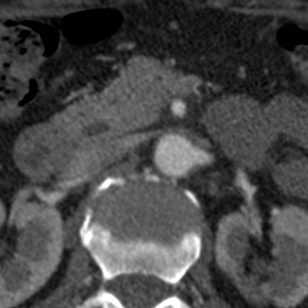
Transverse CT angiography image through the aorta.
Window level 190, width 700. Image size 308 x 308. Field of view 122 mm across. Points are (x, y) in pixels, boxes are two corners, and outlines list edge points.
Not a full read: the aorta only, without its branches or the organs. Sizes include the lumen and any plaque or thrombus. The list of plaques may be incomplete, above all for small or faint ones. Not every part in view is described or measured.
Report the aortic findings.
Aorta (156, 135)-(194, 174): single lumen, without aneurysm or stenosis, diameter about 16 mm.